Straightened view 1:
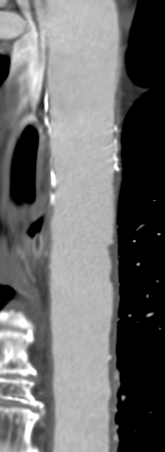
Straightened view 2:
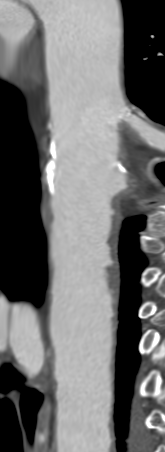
Straightened (curved planar) CT angiography reformats of the aorta in two planes at right angles.
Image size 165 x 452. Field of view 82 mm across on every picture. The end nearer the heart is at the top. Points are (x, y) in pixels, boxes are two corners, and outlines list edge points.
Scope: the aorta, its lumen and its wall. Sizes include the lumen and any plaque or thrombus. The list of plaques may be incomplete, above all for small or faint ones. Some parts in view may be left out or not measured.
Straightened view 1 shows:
Aorta from the ascending part to the descending thoracic part (34, 0)-(124, 451): mild dilatation in the arch and in the descending part, up to about 37 mm wide on this picture. Non-calcified wall material: (113, 249); (113, 277); (113, 395). Calcified plaque: (46, 105); (46, 121); (52, 197); (53, 177); (115, 158); (116, 167).
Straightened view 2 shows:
Aorta from the ascending part to the descending thoracic part (20, 0)-(134, 451): mildly dilated in the ascending part, in the arch and in the descending part, up to about 40 mm wide on this picture. Non-calcified wall material: (48, 216); (113, 279). Calcified plaque: (50, 173); (121, 168).
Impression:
Mild dilatation of the proximal ascending aorta, aortic arch and descending aorta. Atherosclerosis, with calcified plaque and non-calcified plaque or thrombus.